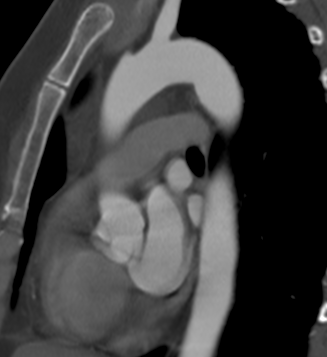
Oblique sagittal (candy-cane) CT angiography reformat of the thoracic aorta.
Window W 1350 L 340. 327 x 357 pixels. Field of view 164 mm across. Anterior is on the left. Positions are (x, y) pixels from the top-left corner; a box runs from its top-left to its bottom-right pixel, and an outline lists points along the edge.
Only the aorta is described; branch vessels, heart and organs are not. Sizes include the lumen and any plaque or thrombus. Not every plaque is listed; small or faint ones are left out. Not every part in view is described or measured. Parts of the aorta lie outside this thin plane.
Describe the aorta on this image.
Ascending aorta outline (110, 191) (123, 195) (140, 206) (144, 223) (142, 242) (146, 256) (145, 267) (129, 269) (126, 264) (108, 257) (100, 247) (106, 243) (96, 232) (101, 217) (99, 200) (104, 192) (109, 193): normal, up to about 22 mm wide on this picture.
Aorta from the ascending part to the descending thoracic part outline (156, 28) (169, 28) (172, 31) (170, 40) (191, 38) (219, 53) (235, 77) (241, 99) (234, 122) (223, 125) (199, 101) (191, 82) (172, 82) (144, 102) (117, 137) (108, 136) (103, 127) (103, 101) (113, 71) (124, 55) (137, 53) (149, 43): unremarkable, greatest width here about 24 mm.
Aorta from the descending thoracic part to the diaphragm outline (220, 173) (228, 179) (233, 214) (236, 215) (234, 219) (235, 256) (229, 302) (210, 356) (181, 356) (181, 348) (191, 321) (199, 281) (201, 234) (207, 191) (209, 184): unremarkable, greatest width here about 18 mm.